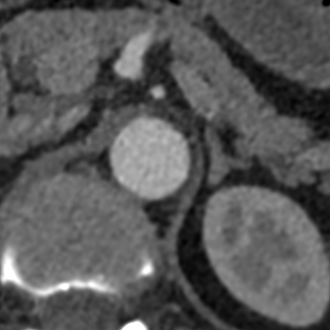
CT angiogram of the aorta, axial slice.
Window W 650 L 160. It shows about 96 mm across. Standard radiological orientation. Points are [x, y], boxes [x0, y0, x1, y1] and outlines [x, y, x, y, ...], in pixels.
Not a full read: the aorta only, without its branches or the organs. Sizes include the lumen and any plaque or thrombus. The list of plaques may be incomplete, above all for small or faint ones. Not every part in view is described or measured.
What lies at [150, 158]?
Contrast-filled lumen of the aorta.
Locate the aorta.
Outline [137, 119, 161, 121, 184, 142, 187, 150, 187, 174, 175, 189, 161, 196, 140, 196, 114, 173, 114, 142].
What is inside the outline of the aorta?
Contrast-filled lumen: near 260 HU.
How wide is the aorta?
23 x 22 mm.
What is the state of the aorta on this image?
Not aneurysmal, dissected or narrowed.